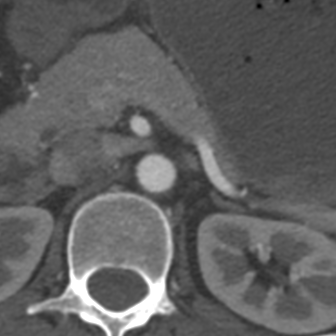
Axial CT angiogram image of the abdomen.
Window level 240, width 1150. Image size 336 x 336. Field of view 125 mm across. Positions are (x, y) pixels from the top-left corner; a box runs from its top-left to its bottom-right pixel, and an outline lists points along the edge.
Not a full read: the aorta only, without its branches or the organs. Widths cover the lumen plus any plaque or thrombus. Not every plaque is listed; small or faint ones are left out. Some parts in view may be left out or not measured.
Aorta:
Abdominal aorta outline (145, 156) (162, 156) (173, 165) (175, 178) (167, 189) (149, 191) (140, 184) (138, 165): unremarkable, 15 x 13 mm.
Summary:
Normal aorta here.